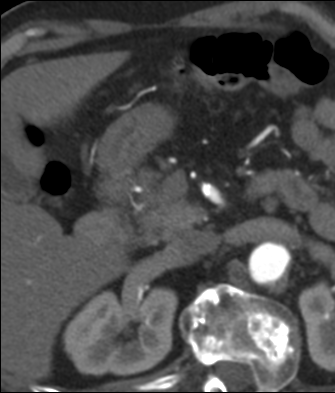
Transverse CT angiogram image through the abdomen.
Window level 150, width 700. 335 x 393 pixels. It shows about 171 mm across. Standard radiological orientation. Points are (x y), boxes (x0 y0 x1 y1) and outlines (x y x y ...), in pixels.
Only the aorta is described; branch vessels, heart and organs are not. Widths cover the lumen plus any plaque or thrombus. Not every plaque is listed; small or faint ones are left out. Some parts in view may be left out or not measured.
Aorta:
Abdominal aorta (249 242 289 282): no aneurysm, dissection or stenosis, measuring 23 by 19 mm.
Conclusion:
No aneurysm, dissection or stenosis here.